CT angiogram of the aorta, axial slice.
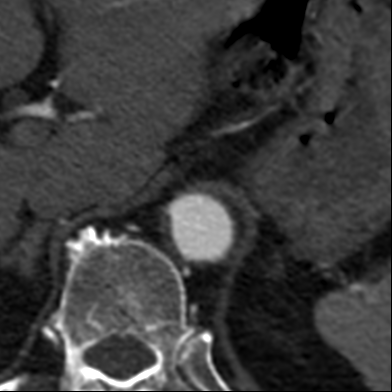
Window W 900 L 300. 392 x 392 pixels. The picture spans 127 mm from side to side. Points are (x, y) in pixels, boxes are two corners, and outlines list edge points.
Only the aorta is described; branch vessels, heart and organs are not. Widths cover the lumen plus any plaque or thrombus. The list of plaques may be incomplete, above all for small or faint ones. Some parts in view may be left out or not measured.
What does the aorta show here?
Aorta: outline (184, 193) (210, 195) (225, 208) (232, 221) (232, 243) (214, 261) (188, 261) (173, 240) (169, 206)
- finding: not aneurysmal, dissected or narrowed
- size: 24 x 20 mm
- contrast-filled lumen: about 460 HU